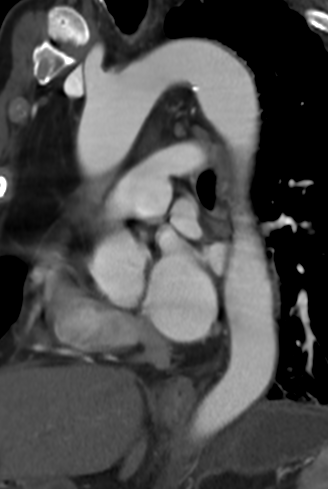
CT angiography, oblique sagittal view along the aortic arch.
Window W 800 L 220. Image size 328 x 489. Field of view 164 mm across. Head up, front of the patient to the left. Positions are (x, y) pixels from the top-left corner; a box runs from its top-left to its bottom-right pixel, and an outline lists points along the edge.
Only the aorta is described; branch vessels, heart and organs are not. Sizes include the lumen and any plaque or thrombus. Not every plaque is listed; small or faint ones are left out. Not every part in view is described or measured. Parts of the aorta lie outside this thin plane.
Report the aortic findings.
[{"segment": "proximal ascending aorta", "location": "outline (124, 229) (130, 232) (139, 245) (145, 245) (150, 253) (151, 258) (146, 260) (143, 276) (92, 276) (88, 262) (94, 255) (97, 245) (107, 235)", "finding": "single lumen, without aneurysm or stenosis", "size": "up to about 22 mm wide on this picture"},
{"segment": "aorta from the ascending part to the descending thoracic part", "location": "outline (176, 40) (212, 42) (248, 72) (258, 113) (253, 151) (244, 173) (242, 162) (241, 172) (237, 170) (232, 148) (201, 109) (190, 82) (177, 81) (161, 92) (114, 170) (97, 181) (90, 178) (77, 154) (86, 83) (113, 67) (123, 70)", "finding": "no aneurysm, dissection or stenosis", "size": "greatest width here about 32 mm", "wall calcification": "(195, 88)"},
{"segment": "descending thoracic aorta", "location": "outline (240, 204) (253, 218) (246, 228) (251, 227) (258, 238) (265, 281) (272, 290) (274, 364) (267, 384) (249, 406) (213, 433) (196, 438) (199, 406) (230, 363) (232, 333) (225, 306) (225, 272) (237, 228) (232, 205)", "finding": "not aneurysmal, dissected or narrowed", "size": "up to about 24 mm wide on this picture"}]